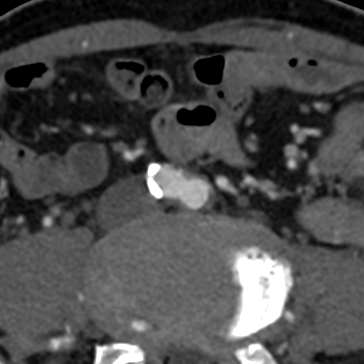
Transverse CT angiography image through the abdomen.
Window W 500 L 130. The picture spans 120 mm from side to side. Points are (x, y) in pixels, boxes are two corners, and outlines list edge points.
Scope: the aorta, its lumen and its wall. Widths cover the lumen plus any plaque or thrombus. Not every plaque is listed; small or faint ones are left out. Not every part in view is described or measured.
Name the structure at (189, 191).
Lumen of the abdominal aorta.
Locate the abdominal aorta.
(147, 165)-(209, 207).
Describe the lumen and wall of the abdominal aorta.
Lumen: outline (169, 168) (178, 169) (187, 179) (196, 177) (207, 184) (209, 194) (200, 207) (188, 207) (180, 199) (165, 196) (155, 177). Wall calcification: (156, 191).
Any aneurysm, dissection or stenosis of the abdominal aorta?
No aneurysm, dissection or stenosis.
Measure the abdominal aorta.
At or near the bifurcation, short axis about 10 mm.